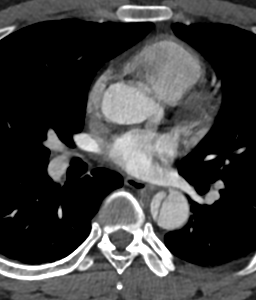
Axial CT angiography image of the chest.
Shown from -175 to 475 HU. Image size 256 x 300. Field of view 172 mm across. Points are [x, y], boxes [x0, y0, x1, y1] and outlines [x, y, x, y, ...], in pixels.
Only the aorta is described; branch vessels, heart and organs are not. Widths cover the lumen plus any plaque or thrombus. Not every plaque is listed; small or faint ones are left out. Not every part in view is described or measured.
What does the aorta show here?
Ascending aorta: outline [117, 83, 122, 83, 130, 87, 146, 87, 152, 99, 161, 107, 160, 118, 157, 121, 146, 118, 133, 123, 118, 123, 108, 119, 102, 111, 103, 96, 111, 85]
- finding: single lumen, without aneurysm or stenosis
- size: short axis about 27 mm (oblique cut)
Descending aorta: outline [168, 190, 177, 191, 183, 196, 187, 204, 186, 218, 178, 226, 172, 228, 161, 226, 151, 212, 153, 198, 158, 193]
- finding: dissection, with two lumens
- size: diameter about 25 mm
- true lumen: [155, 204], on the right side
- false lumen: [174, 211], near 280 HU
The ascending aorta is spared here and on the rest of the scan: Stanford type B.